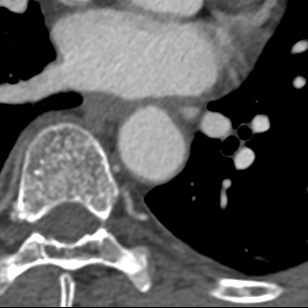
Axial CT angiogram image of the chest.
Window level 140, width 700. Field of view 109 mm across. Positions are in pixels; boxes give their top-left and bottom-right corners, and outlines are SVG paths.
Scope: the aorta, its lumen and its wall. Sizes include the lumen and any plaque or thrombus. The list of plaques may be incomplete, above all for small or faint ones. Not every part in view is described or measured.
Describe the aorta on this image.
Descending thoracic aorta x1=118 y1=106 x2=185 y2=180: not aneurysmal, dissected or narrowed, about 25 mm across.